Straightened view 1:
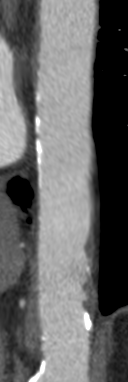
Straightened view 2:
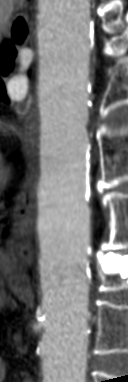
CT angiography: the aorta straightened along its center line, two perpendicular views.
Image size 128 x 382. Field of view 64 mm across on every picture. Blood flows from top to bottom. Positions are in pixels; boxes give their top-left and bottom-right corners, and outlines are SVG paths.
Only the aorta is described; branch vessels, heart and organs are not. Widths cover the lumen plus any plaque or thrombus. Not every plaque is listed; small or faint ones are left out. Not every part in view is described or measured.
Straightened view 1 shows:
Aorta from the descending thoracic part to the abdominal part x1=33 y1=0 x2=95 y2=381: single lumen, without aneurysm or stenosis, greatest width here about 29 mm. Non-calcified plaque or thrombus: (x=37, y=38); (x=89, y=248); (x=89, y=295). Calcified plaque: (x=38, y=98); (x=39, y=149); (x=42, y=367); (x=87, y=321).
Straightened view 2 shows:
Aorta from the descending thoracic part to the abdominal part x1=31 y1=0 x2=95 y2=381: not aneurysmal, dissected or narrowed, greatest width here about 29 mm. Non-calcified plaque or thrombus: (x=35, y=242); (x=38, y=294). Calcified plaque: (x=87, y=194); (x=89, y=103); (x=91, y=32).
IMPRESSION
No aneurysm, dissection or stenosis here. Atherosclerosis, with calcified plaque and non-calcified plaque or thrombus.